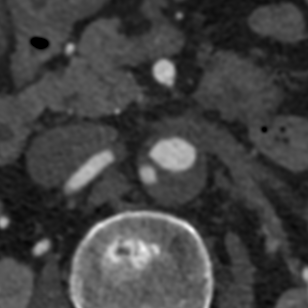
Axial CT angiogram image of the abdomen.
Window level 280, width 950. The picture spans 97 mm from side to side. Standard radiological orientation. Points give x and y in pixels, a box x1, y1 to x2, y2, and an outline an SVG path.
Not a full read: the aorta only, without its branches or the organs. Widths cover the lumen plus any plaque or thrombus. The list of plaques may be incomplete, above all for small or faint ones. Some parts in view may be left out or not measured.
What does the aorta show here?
Abdominal aorta outline M165 132L193 136L204 147L208 158L204 186L183 201L154 197L143 186L139 175L143 148Z: dissection, with two lumens, about 22 mm across. True lumen: outline M172 136L184 138L195 147L193 165L183 171H169L149 155L161 138Z, on the anterior side. False lumen: (x=172, y=185), on the posterior side, about 50 HU.